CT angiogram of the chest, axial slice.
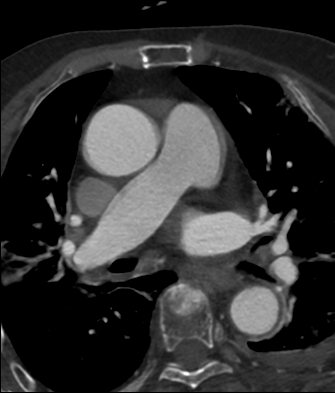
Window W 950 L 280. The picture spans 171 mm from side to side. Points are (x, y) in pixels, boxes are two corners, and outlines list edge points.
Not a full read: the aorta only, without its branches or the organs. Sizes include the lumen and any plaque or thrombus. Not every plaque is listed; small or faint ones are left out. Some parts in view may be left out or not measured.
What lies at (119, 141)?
Contrast-filled lumen of the ascending aorta.
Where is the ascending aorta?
(85, 105)-(158, 175).
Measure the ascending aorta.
Measuring 38 by 36 mm.
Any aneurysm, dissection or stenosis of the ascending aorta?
Slightly wide (borderline), with no dissection or stenosis.
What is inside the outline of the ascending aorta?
Contrast-filled lumen: about 430 HU.
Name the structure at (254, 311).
Contrast-filled lumen of the descending aorta.
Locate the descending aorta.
(232, 288)-(277, 333).
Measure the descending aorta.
Measuring 24 by 24 mm.
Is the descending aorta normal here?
No aneurysm, dissection or stenosis.
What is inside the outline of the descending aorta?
Contrast-filled lumen: near 410 HU.